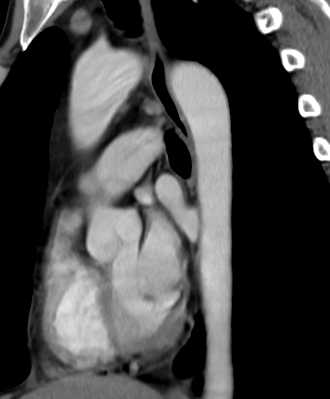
Oblique sagittal (candy-cane) CT angiography reformat of the thoracic aorta.
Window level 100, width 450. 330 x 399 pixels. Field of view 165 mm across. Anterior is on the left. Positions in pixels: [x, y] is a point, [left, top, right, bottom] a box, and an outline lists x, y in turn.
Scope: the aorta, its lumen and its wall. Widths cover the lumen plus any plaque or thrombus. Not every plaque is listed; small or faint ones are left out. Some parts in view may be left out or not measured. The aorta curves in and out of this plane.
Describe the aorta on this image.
[{"segment": "aorta from the ascending part to the arch", "location": "[70, 50, 143, 147]", "finding": "no aneurysm, dissection or stenosis", "size": "greatest width here about 29 mm"},
{"segment": "aorta from the descending thoracic part to the diaphragm", "location": "outline [181, 63, 194, 63, 213, 75, 221, 86, 228, 110, 230, 398, 207, 398, 209, 396, 209, 331, 206, 329, 207, 312, 204, 306, 198, 263, 201, 251, 201, 204, 198, 193, 196, 144, 170, 84, 170, 73]", "finding": "no aneurysm, dissection or stenosis", "size": "up to about 22 mm wide on this picture"}]